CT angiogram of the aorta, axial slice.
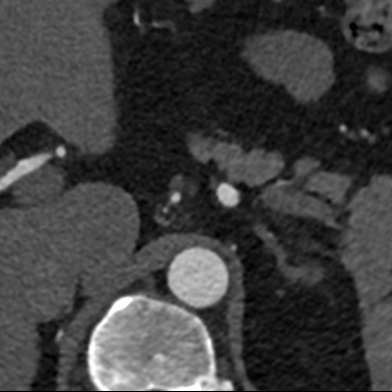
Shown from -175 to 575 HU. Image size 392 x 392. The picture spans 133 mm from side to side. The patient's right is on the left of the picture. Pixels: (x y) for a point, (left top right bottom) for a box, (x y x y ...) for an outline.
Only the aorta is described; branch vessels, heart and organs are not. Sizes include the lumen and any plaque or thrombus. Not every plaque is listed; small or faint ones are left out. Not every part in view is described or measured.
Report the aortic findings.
Aorta: (167 246 227 306)
- finding: no aneurysm, dissection or stenosis
- size: 21 x 20 mm
- lumen: near 330 HU